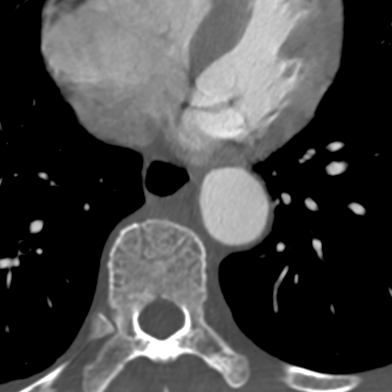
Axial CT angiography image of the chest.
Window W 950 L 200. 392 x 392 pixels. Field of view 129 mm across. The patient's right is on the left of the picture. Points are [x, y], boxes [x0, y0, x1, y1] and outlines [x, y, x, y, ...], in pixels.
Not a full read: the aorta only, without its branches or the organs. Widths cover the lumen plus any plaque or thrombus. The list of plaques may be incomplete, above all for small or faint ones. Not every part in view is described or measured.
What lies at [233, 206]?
Lumen of the descending thoracic aorta.
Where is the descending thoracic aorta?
Outline [226, 167, 243, 169, 261, 187, 268, 204, 261, 231, 243, 243, 224, 243, 216, 239, 204, 223, 199, 203, 206, 175].
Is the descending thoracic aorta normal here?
No aneurysm, dissection or stenosis.
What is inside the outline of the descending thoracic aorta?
Lumen: about 410 HU.
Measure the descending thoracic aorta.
26 x 22 mm.